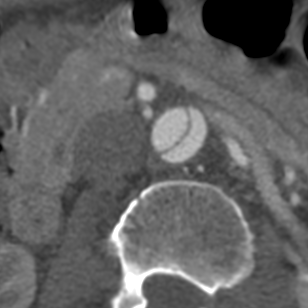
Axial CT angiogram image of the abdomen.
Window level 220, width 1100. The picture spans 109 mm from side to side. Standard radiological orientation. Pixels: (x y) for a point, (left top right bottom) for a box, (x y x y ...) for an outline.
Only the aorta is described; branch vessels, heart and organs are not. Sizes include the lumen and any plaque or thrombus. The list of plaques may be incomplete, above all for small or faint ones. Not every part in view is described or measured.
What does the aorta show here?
Abdominal aorta: (152 108 206 162)
- finding: dissected, with a true and a false lumen
- size: measuring 21 by 18 mm
- true lumen: outline (168 108 187 108 189 124 182 137 168 151 162 152 152 144 152 126), on the right anterior side
- false lumen: outline (191 108 196 108 206 123 202 145 183 162 168 162 162 154 183 137 190 124), on the left posterior side, about 440 HU